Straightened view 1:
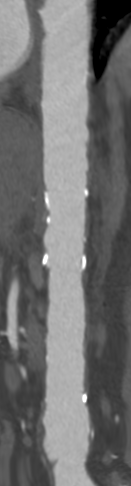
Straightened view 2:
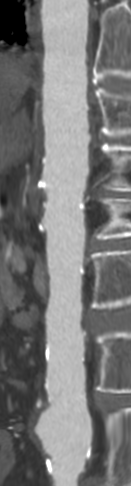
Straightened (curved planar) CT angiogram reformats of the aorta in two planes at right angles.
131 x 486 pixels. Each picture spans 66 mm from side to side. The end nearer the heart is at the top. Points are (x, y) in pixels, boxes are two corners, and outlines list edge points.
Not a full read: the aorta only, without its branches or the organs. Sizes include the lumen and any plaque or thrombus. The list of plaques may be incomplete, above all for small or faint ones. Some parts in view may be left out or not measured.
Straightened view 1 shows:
Aorta from the descending thoracic part to the abdominal part (39, 0)-(89, 332): not aneurysmal, dissected or narrowed, greatest width here about 23 mm. Wall calcification: (45, 259); (47, 200); (48, 220); (84, 261); (85, 192).
Abdominal aorta (37, 328)-(95, 485): aneurysmal dilatation, up to about 26 mm wide on this picture. Non-calcified wall material: outline (40, 416) (43, 418) (45, 431) (43, 447) (53, 463) (55, 485) (50, 485) (48, 469) (37, 443). Wall calcification: (84, 398).
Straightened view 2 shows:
Aorta from the descending thoracic part to the abdominal part (36, 0)-(91, 333): no aneurysm, dissection or stenosis, up to about 22 mm wide on this picture. Wall calcification: (40, 184); (81, 206); (81, 270).
Abdominal aorta (28, 327)-(92, 485): aneurysm, greatest width here about 29 mm. Non-calcified wall material: (33, 423). Wall calcification: (47, 353); (48, 463); (88, 453).
IMPRESSION
Aneurysm of the abdominal aorta. Calcified and non-calcified wall material.